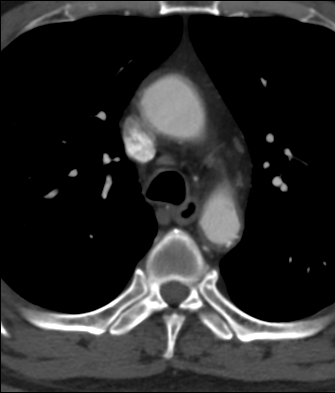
CT angiogram of the chest, axial slice.
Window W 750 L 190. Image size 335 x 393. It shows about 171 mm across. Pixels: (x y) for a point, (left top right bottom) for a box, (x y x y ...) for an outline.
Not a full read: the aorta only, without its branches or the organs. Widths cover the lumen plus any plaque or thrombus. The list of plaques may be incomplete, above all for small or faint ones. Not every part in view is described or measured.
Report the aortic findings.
[{"segment": "ascending aorta", "location": "(135 71 203 138)", "finding": "no aneurysm, dissection or stenosis", "size": "short axis about 30 mm (oblique cut)", "non-calcified wall material": "(138 95), on the right side; (151 79), along the right anterior wall"},
{"segment": "descending thoracic aorta", "location": "(199 190 243 251)", "finding": "single lumen, without aneurysm or stenosis", "size": "about 22 mm wide, cut at a slant", "contrast-filled lumen": "outline (218 190 226 190 231 197 239 222 236 237 233 240 229 239 224 244 210 240 199 223 204 206), near 290 HU", "non-calcified wall material": "outline (200 228 210 241 224 245 227 249 217 251 210 248 200 237), along the right posterior wall, near 40 HU"}]